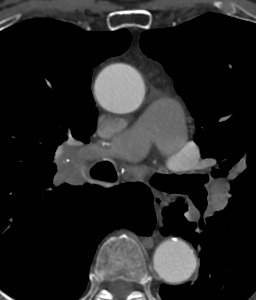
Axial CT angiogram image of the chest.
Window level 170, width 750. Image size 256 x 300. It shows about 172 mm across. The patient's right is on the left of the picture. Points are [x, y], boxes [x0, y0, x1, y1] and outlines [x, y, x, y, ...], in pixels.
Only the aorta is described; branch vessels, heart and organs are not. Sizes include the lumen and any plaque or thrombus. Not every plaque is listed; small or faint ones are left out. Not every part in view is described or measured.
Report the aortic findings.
Ascending aorta [94, 63, 145, 113]: borderline in width, below aneurysm size; no dissection or stenosis, diameter about 35 mm. Patent lumen: near 310 HU.
Descending thoracic aorta [153, 237, 197, 283]: single lumen, without aneurysm or stenosis, diameter about 30 mm. Patent lumen: near 300 HU. Calcified plaque: [174, 239], on the anterior side.